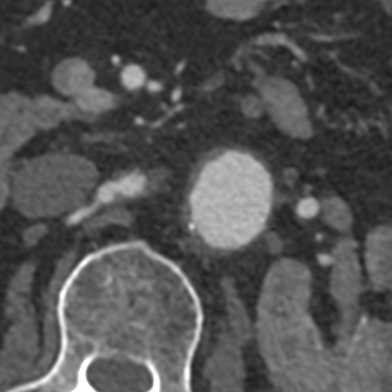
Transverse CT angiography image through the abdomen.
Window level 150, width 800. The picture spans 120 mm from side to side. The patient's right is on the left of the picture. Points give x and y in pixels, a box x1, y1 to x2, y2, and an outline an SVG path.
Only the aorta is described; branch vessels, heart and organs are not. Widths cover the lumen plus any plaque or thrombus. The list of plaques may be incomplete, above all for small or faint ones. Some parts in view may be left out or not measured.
FINDINGS
Abdominal aorta outline M226 152L247 154L265 170L269 176V209L262 227L246 243L211 245L193 227L191 194L204 167Z: mild dilatation, diameter about 27 mm. Lumen: about 300 HU.
Conclusion:
Mild dilatation of the abdominal aorta.